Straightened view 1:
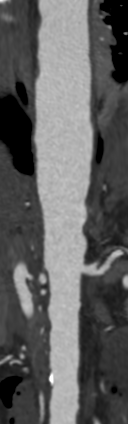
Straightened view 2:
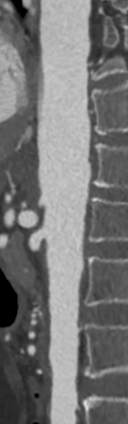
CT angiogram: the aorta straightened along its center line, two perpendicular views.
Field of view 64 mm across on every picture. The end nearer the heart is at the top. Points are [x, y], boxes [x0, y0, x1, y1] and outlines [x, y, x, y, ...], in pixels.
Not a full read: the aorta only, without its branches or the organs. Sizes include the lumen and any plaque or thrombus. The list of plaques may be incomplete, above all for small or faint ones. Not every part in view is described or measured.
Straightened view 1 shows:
Aorta from the descending thoracic part to the abdominal part: [34, 0, 94, 423]
- finding: no aneurysm, dissection or stenosis
- size: greatest width here about 28 mm
- calcified plaque: [51, 378]
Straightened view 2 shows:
Aorta from the descending thoracic part to the abdominal part: [38, 0, 91, 423]
- finding: no aneurysm, dissection or stenosis
- size: up to about 26 mm wide on this picture
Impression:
No aneurysm, dissection or stenosis here. Aortic wall calcification.